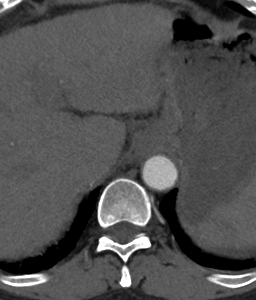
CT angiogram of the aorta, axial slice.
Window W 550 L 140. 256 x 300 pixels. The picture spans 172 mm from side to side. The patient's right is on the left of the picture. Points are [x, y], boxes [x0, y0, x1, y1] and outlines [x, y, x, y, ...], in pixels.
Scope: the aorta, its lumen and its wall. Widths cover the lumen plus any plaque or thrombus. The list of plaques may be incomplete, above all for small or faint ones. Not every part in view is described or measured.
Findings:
Aorta outline [152, 157, 164, 157, 171, 162, 176, 170, 176, 177, 171, 185, 164, 188, 157, 188, 145, 181, 143, 176, 144, 166]: no aneurysm, dissection or stenosis, 23 x 21 mm.
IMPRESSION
No aneurysm, dissection or stenosis here.